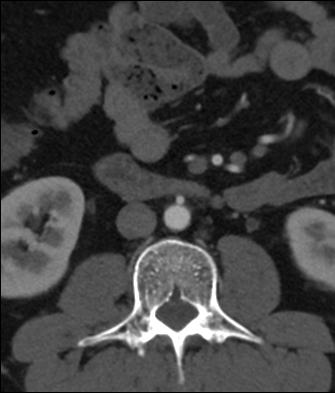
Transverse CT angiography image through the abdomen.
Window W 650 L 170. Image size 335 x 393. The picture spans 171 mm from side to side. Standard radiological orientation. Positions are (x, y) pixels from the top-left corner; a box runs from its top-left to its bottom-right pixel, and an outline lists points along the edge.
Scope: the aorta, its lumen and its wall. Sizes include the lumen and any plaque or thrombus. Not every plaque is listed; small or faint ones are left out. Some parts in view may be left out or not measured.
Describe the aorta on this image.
Abdominal aorta: (166, 207)-(188, 227)
- finding: unremarkable
- size: diameter about 11 mm